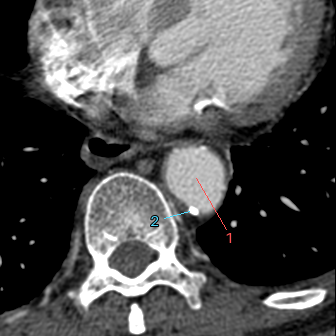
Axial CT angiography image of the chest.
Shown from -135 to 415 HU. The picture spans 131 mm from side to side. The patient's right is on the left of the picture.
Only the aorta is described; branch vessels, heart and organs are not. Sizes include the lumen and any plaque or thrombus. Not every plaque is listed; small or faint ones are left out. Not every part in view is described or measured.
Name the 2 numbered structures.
1. Lumen of the descending thoracic aorta.
2. Wall calcification in the descending thoracic aorta.
No aneurysm, dissection or stenosis here. Calcified plaque.